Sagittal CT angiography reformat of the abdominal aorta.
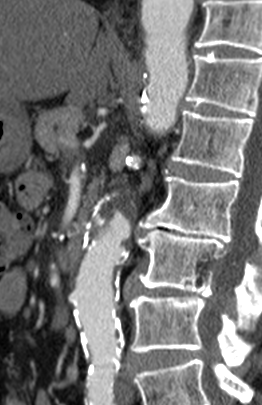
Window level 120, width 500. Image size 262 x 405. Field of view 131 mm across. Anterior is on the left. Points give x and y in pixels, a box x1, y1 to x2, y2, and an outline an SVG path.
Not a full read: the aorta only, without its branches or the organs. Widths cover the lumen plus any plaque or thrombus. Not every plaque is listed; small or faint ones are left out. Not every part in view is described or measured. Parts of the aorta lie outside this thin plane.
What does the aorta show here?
Aorta from the descending thoracic part to the diaphragm x1=139 y1=0 x2=192 y2=130: single lumen, without aneurysm or stenosis, cut off-center by this plane. Wall calcification: (x=144, y=98); (x=145, y=75).
Abdominal aorta x1=69 y1=193 x2=138 y2=380: thickened wall, lumen only mildly narrowed, up to about 23 mm wide on this picture. Lumen: outline M117 211L130 228L129 235L121 239L123 250L110 275L111 300L116 303L111 318L118 340L110 359L115 370L112 380H92L96 372L92 353L77 301L70 295L84 257L96 246L101 231L113 230L111 221Z, near 250 HU. Non-calcified wall material: outline M118 193H131L137 199L134 220L130 222L117 210L110 221L112 229L107 228L105 231L101 229L97 238L89 239L88 234L91 232V227L95 229L105 224V219L98 211L107 204V201L115 199Z; (x=126, y=244). Wall calcification: (x=75, y=313); (x=84, y=341); (x=86, y=240); (x=91, y=369); (x=117, y=296); (x=117, y=323).